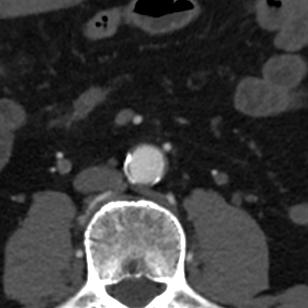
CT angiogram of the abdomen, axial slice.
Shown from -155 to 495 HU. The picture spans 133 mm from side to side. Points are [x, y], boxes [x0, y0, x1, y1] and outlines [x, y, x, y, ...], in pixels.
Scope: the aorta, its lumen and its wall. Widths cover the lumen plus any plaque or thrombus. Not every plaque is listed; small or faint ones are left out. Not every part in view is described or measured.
FINDINGS
Abdominal aorta [125, 142, 167, 183]: not aneurysmal, dissected or narrowed, measuring 19 by 18 mm. Contrast-filled lumen: outline [143, 147, 156, 150, 161, 155, 163, 167, 161, 175, 153, 180, 137, 181, 129, 164, 134, 160, 134, 152]. Calcified plaque: [128, 159], on the right side; [157, 179], on the left posterior side.
Impression:
No aneurysm, dissection or stenosis here. Atherosclerosis, with aortic wall calcification.